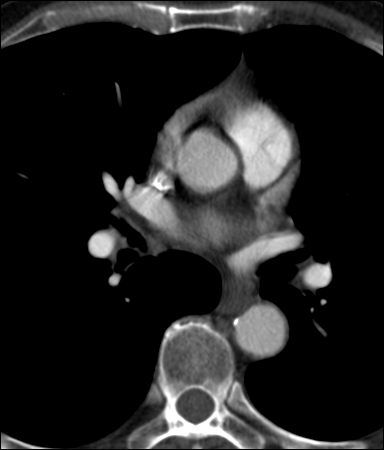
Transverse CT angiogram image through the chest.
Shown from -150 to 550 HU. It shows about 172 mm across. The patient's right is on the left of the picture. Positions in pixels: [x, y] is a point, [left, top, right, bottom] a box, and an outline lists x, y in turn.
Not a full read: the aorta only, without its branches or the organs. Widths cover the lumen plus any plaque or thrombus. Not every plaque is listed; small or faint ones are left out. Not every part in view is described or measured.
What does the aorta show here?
Ascending aorta: [177, 131, 236, 189]
- finding: not aneurysmal, dissected or narrowed
- size: measuring 27 by 25 mm
Descending thoracic aorta: [236, 306, 284, 354]
- finding: not aneurysmal, dissected or narrowed
- size: diameter about 22 mm
- patent lumen: near 290 HU